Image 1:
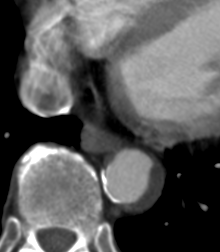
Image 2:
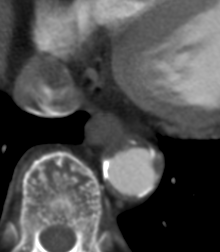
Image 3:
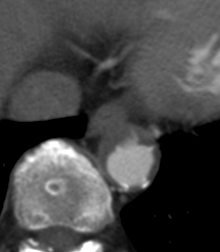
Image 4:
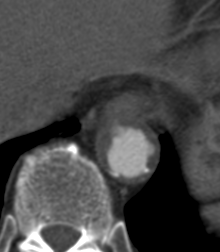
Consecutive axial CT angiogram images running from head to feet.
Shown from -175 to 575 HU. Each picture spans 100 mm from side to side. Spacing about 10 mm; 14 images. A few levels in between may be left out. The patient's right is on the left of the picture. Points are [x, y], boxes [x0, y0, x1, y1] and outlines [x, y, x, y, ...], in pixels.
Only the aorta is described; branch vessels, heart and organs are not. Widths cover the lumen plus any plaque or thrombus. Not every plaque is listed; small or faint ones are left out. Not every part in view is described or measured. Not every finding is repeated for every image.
Image 3. Aorta [99, 127, 158, 188]: single lumen, without aneurysm or stenosis, diameter about 28 mm. Contrast-filled lumen: [130, 161]. Non-calcified wall material: [115, 138], along the anterior wall. Wall calcification: [125, 185], along the posterior wall.
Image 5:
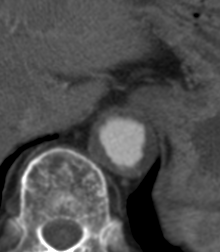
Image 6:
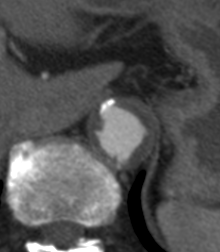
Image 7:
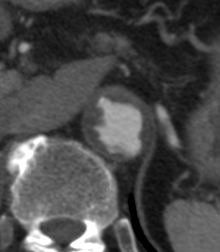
Image 5. Aorta [91, 109, 155, 173]: mildly dilated, diameter about 29 mm. Contrast-filled lumen: [122, 140]. Non-calcified wall material: [149, 148], nearly circumferential.
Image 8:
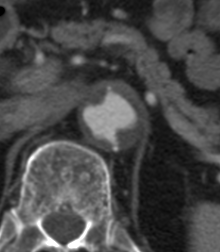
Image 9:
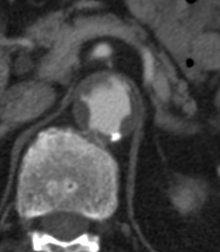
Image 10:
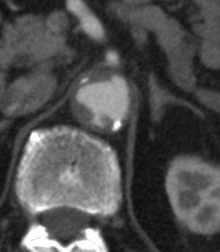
Image 8. Aorta [81, 88, 140, 148]: mildly dilated, about 27 mm across. Contrast-filled lumen: [109, 117]. Non-calcified wall material: [97, 98], on the anterior side; [123, 136], on the left posterior side.
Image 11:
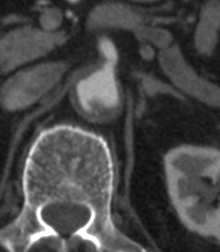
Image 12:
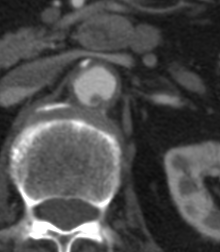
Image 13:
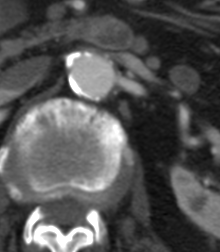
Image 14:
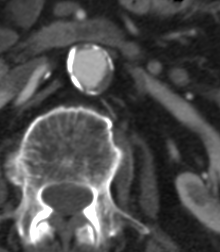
Image 14. Abdominal aorta [66, 41, 110, 92]: single lumen, without aneurysm or stenosis, 24 x 20 mm. Contrast-filled lumen: [90, 67]. Non-calcified wall material: [105, 81], on the left posterior side. Wall calcification: [70, 61], on the right side.
IMPRESSION
Dilatation of the aorta, seen on image 7. Mild dilatation of the abdominal aorta, seen from images 9 to 10. No dissection or stenosis on these images. Atherosclerosis, with calcified and non-calcified wall material.